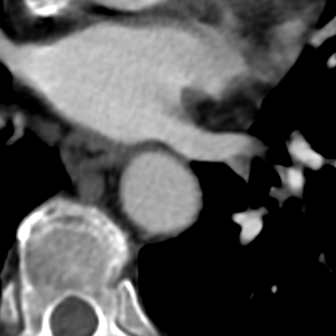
Transverse CT angiogram image through the chest.
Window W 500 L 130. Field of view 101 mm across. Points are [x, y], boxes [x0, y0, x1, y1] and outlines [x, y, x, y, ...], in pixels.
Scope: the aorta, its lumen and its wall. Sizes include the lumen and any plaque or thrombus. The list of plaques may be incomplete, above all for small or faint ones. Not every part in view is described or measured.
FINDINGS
Descending thoracic aorta [123, 154, 196, 231]: no aneurysm, dissection or stenosis, about 23 mm across.
Impression:
No aneurysm, dissection or stenosis here.